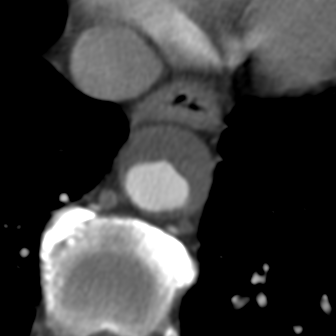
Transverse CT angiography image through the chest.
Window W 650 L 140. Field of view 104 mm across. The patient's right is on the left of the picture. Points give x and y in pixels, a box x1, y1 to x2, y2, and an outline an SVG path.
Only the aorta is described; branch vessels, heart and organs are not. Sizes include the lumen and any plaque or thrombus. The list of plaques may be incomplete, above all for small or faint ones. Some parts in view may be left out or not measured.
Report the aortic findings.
Descending thoracic aorta x1=116 y1=123 x2=211 y2=216: non-enhancing wall thickening beside a narrowed lumen, measuring 30 by 29 mm. Lumen: (x=155, y=186), on the right posterior side, taking 35% of the vessel's area. Wall thickening: (x=175, y=147), around most of the circumference.